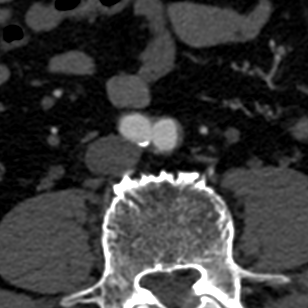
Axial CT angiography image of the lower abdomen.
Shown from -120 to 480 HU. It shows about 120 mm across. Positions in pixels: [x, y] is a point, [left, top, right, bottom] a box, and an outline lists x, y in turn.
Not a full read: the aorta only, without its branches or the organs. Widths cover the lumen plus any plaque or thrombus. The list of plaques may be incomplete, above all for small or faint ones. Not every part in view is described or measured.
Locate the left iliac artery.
[173, 140].
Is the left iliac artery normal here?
No dissection or stenosis seen.